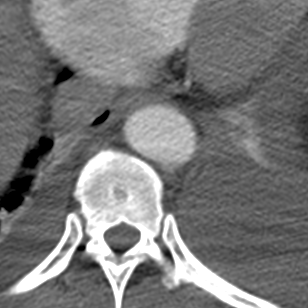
Transverse CT angiogram image through the chest.
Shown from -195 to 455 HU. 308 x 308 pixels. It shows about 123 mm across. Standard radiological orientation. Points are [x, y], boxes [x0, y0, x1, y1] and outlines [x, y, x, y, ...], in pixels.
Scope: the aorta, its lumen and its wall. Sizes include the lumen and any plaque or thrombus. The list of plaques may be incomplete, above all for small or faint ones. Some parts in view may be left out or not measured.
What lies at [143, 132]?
Lumen of the descending aorta.
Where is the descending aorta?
[125, 105, 195, 166].
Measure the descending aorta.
About 22 mm wide, cut at a slant.
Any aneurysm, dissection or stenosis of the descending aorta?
Not aneurysmal, dissected or narrowed.
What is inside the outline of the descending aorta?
Lumen: about 270 HU.